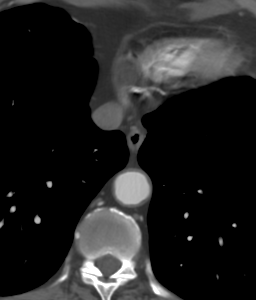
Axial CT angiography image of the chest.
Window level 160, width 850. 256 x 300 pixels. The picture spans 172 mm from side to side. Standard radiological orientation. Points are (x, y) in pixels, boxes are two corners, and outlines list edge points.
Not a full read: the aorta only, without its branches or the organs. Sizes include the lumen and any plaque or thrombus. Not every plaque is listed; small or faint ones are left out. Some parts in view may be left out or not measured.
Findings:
Descending aorta (113, 169)-(149, 205): no aneurysm, dissection or stenosis, 25 x 25 mm. Contrast-filled lumen: near 350 HU.
Summary:
No aneurysm, dissection or stenosis here.